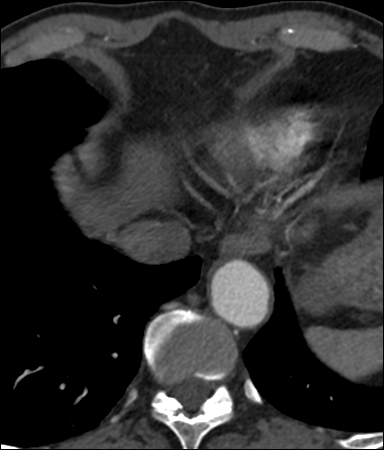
Transverse CT angiography image through the aorta.
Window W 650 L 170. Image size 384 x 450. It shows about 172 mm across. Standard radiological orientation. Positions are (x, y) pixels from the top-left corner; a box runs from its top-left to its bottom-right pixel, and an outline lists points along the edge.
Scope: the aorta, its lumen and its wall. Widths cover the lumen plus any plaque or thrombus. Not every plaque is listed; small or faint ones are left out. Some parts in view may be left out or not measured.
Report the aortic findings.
Aorta (207, 258)-(269, 326): not aneurysmal, dissected or narrowed, about 26 mm wide, cut at a slant. Contrast-filled lumen: about 280 HU.